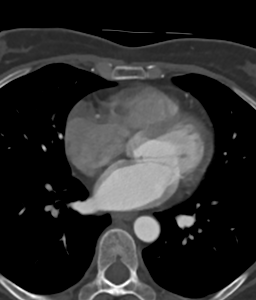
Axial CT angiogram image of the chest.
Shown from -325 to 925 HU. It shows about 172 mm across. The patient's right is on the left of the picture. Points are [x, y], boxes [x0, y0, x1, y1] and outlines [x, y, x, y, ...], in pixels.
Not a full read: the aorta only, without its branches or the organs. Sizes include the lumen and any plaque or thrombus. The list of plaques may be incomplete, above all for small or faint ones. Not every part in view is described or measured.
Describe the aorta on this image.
Descending thoracic aorta [134, 216, 158, 241]: unremarkable, diameter about 17 mm. Contrast-filled lumen: about 570 HU.